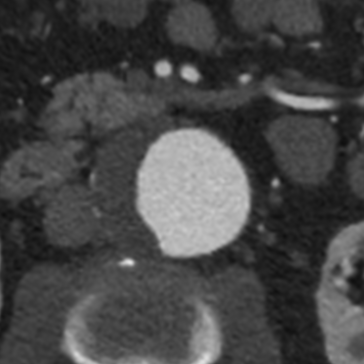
Transverse CT angiography image through the abdomen.
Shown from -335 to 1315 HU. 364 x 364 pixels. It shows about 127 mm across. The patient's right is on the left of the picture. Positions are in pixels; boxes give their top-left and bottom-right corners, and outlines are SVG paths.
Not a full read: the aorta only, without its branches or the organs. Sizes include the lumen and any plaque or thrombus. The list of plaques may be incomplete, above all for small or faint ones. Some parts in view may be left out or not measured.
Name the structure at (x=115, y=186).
Non-calcified plaque or thrombus in the abdominal aorta.
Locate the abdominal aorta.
x1=92 y1=128 x2=250 y2=257.
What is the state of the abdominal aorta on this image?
Aneurysmal.
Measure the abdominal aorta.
Short axis about 46 mm (oblique cut).
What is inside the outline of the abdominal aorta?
Patent lumen: outline M181 128H200L216 136L241 163L250 189V207L237 236L210 253L189 257L165 255L157 245L155 233L136 209V173L148 147L161 134Z, along the left wall, near 840 HU. Non-calcified plaque or thrombus: outline M138 128L161 130L147 147L135 173V209L154 233L155 248H139L115 238L102 225L92 201V174L102 151L115 138Z, on the right side, about 70 HU.